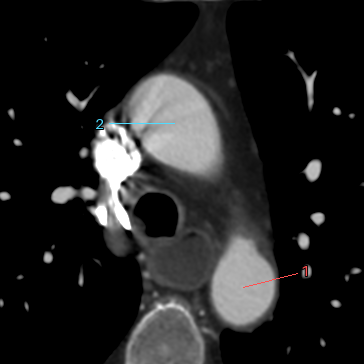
Transverse CT angiogram image through the chest.
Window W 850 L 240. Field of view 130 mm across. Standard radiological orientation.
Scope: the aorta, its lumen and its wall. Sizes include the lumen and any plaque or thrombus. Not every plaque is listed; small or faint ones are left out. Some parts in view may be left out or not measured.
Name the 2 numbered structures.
1. Lumen of the descending thoracic aorta.
2. Lumen of the ascending aorta.
No aneurysm, dissection or stenosis here.